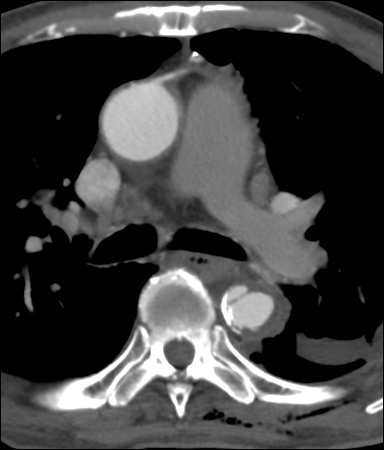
Transverse CT angiography image through the chest.
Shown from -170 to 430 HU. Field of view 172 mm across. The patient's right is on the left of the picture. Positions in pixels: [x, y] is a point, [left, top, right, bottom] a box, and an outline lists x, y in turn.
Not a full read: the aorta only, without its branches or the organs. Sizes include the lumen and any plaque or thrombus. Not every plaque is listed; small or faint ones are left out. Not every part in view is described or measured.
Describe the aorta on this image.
Ascending aorta [104, 83, 176, 158]: single lumen, without aneurysm or stenosis, measuring 34 by 31 mm.
Descending thoracic aorta [221, 284, 284, 336]: non-enhancing thickening of the wall, 30 x 24 mm. Patent lumen: outline [235, 287, 245, 287, 246, 294, 260, 293, 270, 298, 270, 313, 257, 326, 237, 327, 234, 305, 237, 299, 235, 297, 228, 300, 230, 289], taking 45% of the vessel's area, near 270 HU. Wall thickening: outline [246, 284, 260, 285, 273, 291, 284, 305, 284, 320, 281, 326, 268, 336, 242, 334, 242, 327, 252, 330, 259, 326, 273, 308, 272, 299, 267, 294, 259, 291, 247, 293], on the left side. Calcified plaque: [224, 310], along the right wall.